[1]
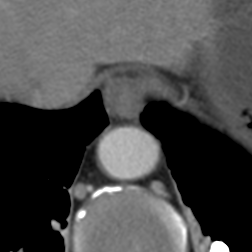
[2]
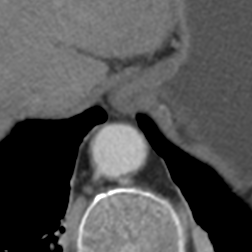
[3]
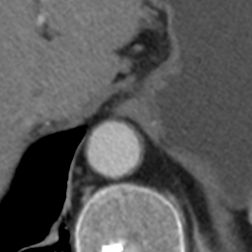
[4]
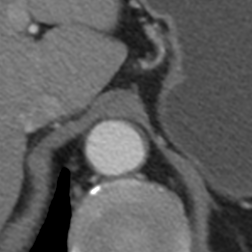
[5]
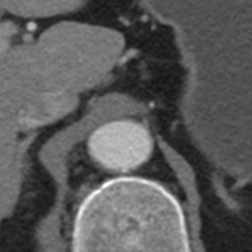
CT angiogram of the aorta, axial stack going downward.
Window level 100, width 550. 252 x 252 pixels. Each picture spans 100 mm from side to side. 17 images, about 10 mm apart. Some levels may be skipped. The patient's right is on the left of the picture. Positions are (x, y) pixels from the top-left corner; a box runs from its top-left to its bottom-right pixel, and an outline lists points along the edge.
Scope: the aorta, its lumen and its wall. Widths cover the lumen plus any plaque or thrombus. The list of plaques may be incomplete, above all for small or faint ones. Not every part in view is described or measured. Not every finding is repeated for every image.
Image 4. Aorta outline (102, 123) (123, 123) (139, 137) (142, 158) (131, 169) (108, 174) (92, 162) (87, 153) (89, 136): not aneurysmal, dissected or narrowed, measuring 22 by 20 mm.
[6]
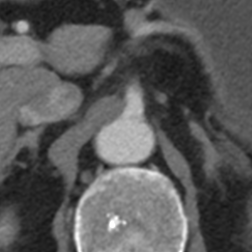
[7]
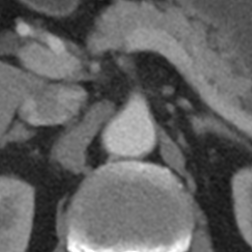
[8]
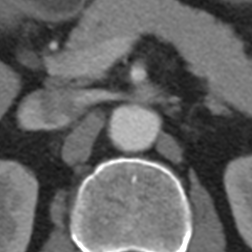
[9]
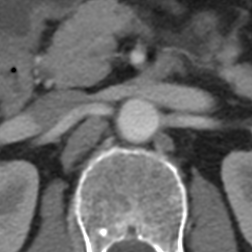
Image 8. Abdominal aorta outline (123, 107) (136, 107) (154, 116) (155, 135) (145, 147) (125, 149) (112, 138) (112, 122): single lumen, without aneurysm or stenosis, 18 x 17 mm.
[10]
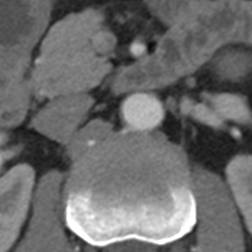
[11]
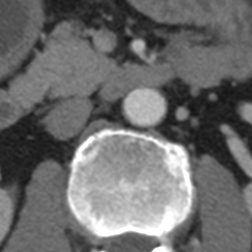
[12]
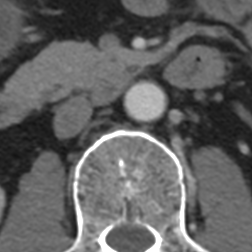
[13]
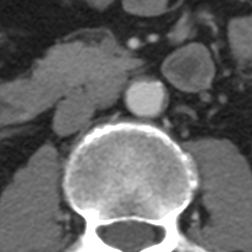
Image 10. Abdominal aorta outline (136, 94) (145, 94) (160, 106) (160, 118) (151, 127) (134, 128) (124, 118) (124, 105): not aneurysmal, dissected or narrowed, about 14 mm across.
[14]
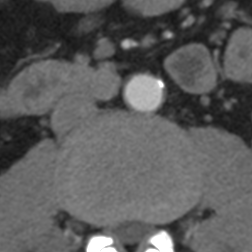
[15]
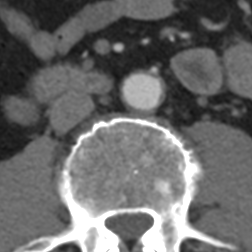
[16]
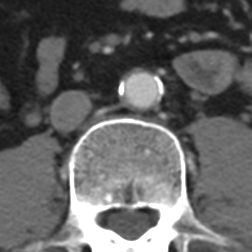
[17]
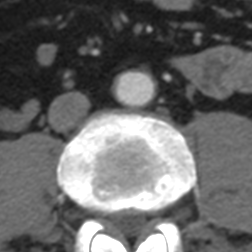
Image 15. Abdominal aorta outline (133, 75) (145, 75) (159, 83) (157, 101) (149, 108) (134, 106) (124, 96) (124, 86): no aneurysm, dissection or stenosis, diameter about 14 mm.
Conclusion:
No aneurysm, dissection or stenosis on these images. Atherosclerosis, with calcified plaque.